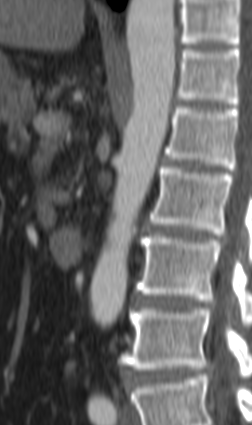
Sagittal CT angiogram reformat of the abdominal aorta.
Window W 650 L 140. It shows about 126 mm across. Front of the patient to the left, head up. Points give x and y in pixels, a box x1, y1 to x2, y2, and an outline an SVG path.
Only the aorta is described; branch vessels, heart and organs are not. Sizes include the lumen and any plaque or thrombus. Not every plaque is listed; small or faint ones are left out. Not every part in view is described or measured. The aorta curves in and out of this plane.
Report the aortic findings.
Aorta from the descending thoracic part to the abdominal part outline M133 0H173L174 68L154 170L132 219L136 235L124 254L121 306L111 320L102 321L96 318L92 286L107 224L116 218V159L134 112V59L127 35Z: not aneurysmal, dissected or narrowed, up to about 22 mm wide on this picture. Non-calcified plaque or thrombus: (x=106, y=242).